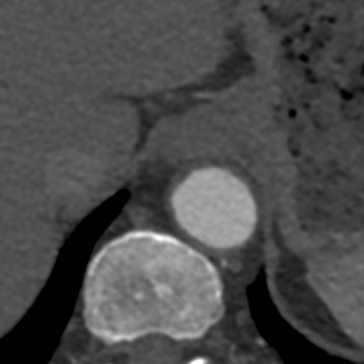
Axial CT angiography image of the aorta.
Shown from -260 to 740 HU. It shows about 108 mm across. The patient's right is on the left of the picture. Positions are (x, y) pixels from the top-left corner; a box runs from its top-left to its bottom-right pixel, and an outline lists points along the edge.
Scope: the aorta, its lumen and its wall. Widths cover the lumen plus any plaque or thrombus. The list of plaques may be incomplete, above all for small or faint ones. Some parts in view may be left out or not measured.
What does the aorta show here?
Aorta (173, 168)-(255, 248): no aneurysm, dissection or stenosis, measuring 26 by 22 mm.